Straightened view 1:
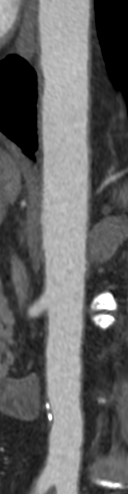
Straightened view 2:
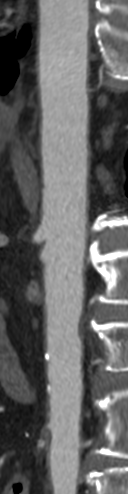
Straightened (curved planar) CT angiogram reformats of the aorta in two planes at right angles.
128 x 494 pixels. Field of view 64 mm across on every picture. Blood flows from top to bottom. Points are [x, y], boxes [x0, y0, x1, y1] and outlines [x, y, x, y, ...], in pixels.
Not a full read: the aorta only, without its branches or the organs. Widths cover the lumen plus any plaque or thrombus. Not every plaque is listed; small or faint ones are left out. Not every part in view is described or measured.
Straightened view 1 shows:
Aorta from the descending thoracic part to the abdominal part outline [40, 0, 89, 0, 87, 237, 84, 332, 80, 335, 84, 430, 76, 493, 34, 493, 49, 449, 43, 352, 47, 338, 41, 221, 43, 118, 38, 92, 42, 82, 36, 58]: not aneurysmal, dissected or narrowed, up to about 24 mm wide on this picture. Non-calcified wall material: [41, 77]; [49, 427]. Calcified plaque: [47, 405]; [50, 417].
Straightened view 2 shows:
Aorta from the descending thoracic part to the abdominal part outline [39, 0, 88, 0, 83, 430, 77, 493, 49, 493, 54, 486, 51, 466, 44, 461, 46, 445, 37, 443, 44, 436, 48, 398, 43, 360, 47, 342, 44, 242, 38, 235, 44, 187, 40, 42, 35, 39]: single lumen, without aneurysm or stenosis, up to about 24 mm wide on this picture. Non-calcified wall material: [47, 434]; [81, 330]. Calcified plaque: [47, 356]; [49, 388].
IMPRESSION
No aneurysm, dissection or stenosis here. Atherosclerosis, with calcified plaque and non-calcified plaque or thrombus.